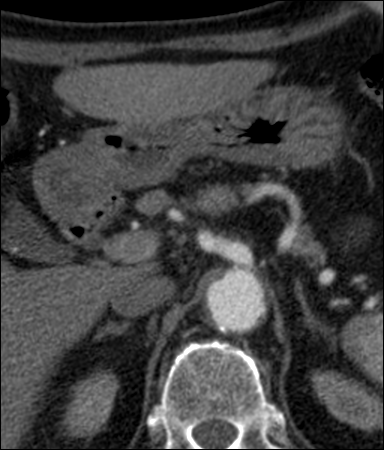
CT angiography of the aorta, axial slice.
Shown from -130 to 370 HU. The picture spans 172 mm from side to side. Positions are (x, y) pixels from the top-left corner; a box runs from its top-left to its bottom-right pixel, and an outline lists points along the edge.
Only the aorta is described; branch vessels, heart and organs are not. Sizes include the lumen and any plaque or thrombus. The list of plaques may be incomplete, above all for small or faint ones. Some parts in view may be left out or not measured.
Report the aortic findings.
Aorta: (201, 269)-(264, 332)
- finding: mild dilatation
- size: diameter about 29 mm
- contrast-filled lumen: outline (236, 270) (249, 273) (260, 285) (260, 300) (264, 307) (264, 311) (255, 319) (254, 324) (243, 329) (231, 329) (219, 324) (213, 317) (212, 307) (209, 305) (209, 288) (215, 282) (224, 279) (228, 272) (234, 273), about 240 HU
- non-calcified wall material: outline (204, 290) (207, 290) (207, 304) (210, 306) (215, 325) (209, 323) (201, 312) (201, 294), on the right side; (219, 276), on the right anterior side; (259, 320), on the left posterior side